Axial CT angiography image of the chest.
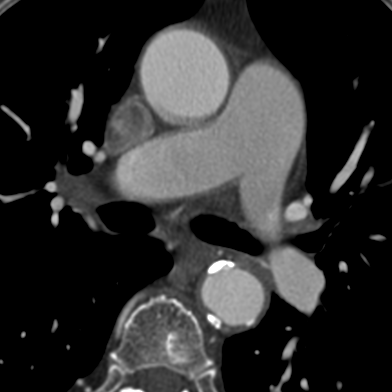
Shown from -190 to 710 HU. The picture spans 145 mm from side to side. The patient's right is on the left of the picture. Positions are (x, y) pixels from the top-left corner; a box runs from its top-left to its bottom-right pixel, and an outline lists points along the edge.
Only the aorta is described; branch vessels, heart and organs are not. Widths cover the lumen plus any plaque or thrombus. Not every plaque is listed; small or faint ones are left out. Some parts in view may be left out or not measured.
Findings:
Ascending aorta outline (172, 26) (190, 28) (207, 35) (225, 57) (229, 70) (229, 88) (221, 103) (195, 127) (170, 123) (142, 95) (142, 56) (148, 44) (161, 31): borderline calibre; not dissected or narrowed, about 35 mm across. Contrast-filled lumen: near 390 HU.
Descending aorta outline (217, 260) (237, 262) (261, 282) (263, 306) (250, 325) (221, 330) (206, 319) (201, 287) (206, 268): no aneurysm, dissection or stenosis, 26 x 23 mm. Contrast-filled lumen: about 390 HU. Wall calcification: (210, 318), on the right posterior side; (219, 264), along the right anterior wall.
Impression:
Borderline calibre of the ascending aorta. Aortic wall calcification.